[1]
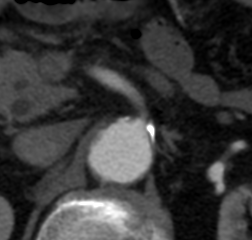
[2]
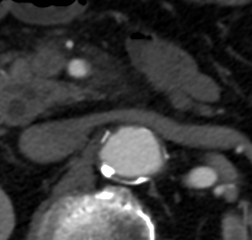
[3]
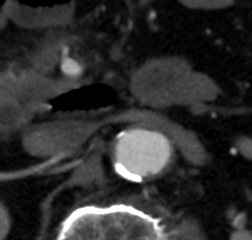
Consecutive axial CT angiography images running from head to feet.
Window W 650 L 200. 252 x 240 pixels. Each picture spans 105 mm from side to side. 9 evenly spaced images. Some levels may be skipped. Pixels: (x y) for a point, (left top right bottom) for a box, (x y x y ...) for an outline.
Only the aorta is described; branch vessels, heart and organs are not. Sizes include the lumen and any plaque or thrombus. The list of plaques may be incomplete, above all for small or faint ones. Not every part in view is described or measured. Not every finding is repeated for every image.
Image 2. Abdominal aorta (100 126 165 183): mild dilatation, diameter about 26 mm. Contrast-filled lumen: (132 152). Wall calcification: (105 169), along the right posterior wall.
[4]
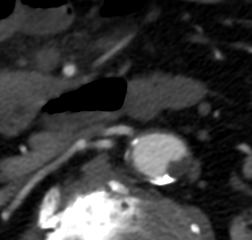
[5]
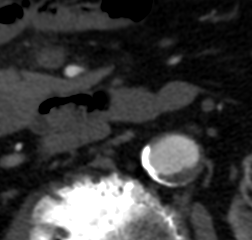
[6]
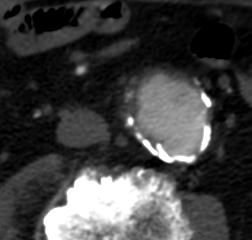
Image 6. Abdominal aorta (124 70 210 162): aneurysm, about 34 mm wide, cut at a slant. Contrast-filled lumen: (172 112). Non-calcified plaque or thrombus: (132 106), on the right anterior side. Wall calcification: (130 120), on the right side; (164 156), on the posterior side; (207 102), on the left anterior side.
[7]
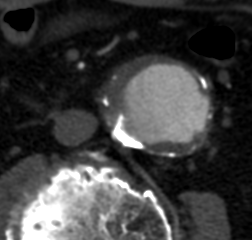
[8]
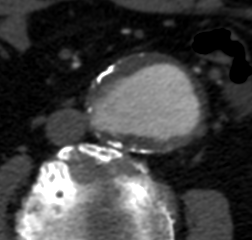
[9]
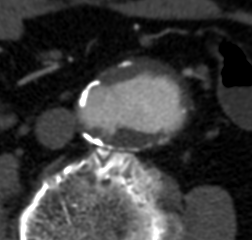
Image 9. Abdominal aorta (79 60 186 151): aneurysmal dilatation, about 37 mm wide, cut at a slant. Contrast-filled lumen: (146 104). Non-calcified plaque or thrombus: (127 136), on the posterior side; (139 68), along the anterior wall. Wall calcification: (84 95), on the right side; (97 142), along the right posterior wall.
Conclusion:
Aneurysm of the abdominal aorta, seen from images 6 to 9, widest on image 8 (short axis about 40 mm). Calcified and non-calcified wall material.